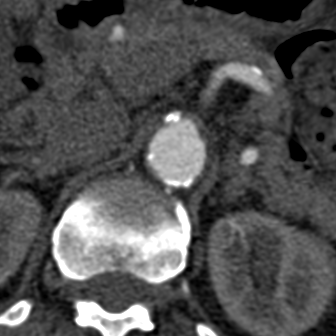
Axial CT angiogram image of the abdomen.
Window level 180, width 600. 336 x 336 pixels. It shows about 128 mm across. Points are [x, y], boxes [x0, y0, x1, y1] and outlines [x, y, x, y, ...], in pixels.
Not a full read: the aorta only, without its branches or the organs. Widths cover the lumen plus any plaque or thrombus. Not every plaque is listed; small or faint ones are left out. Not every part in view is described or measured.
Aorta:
Abdominal aorta [147, 114, 204, 187]: no aneurysm, dissection or stenosis, about 21 mm wide, cut at a slant. Contrast-filled lumen: outline [182, 120, 197, 130, 197, 136, 204, 144, 202, 168, 198, 173, 189, 173, 183, 178, 159, 176, 154, 162, 155, 150, 150, 148, 150, 143, 161, 128, 172, 130], about 300 HU. Wall calcification: [151, 156], along the right wall; [170, 117], on the anterior side; [186, 183], along the posterior wall.
Impression:
No aneurysm, dissection or stenosis here. Aortic wall calcification.